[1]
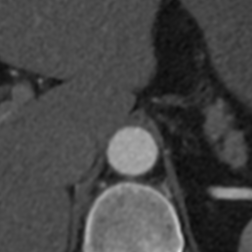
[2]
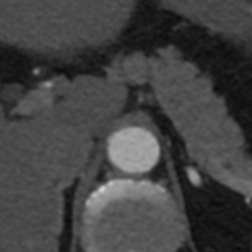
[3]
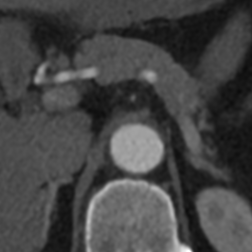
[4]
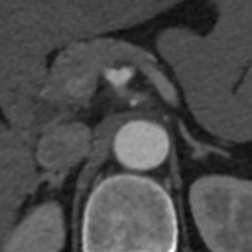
CT angiogram of the aorta, axial stack going downward.
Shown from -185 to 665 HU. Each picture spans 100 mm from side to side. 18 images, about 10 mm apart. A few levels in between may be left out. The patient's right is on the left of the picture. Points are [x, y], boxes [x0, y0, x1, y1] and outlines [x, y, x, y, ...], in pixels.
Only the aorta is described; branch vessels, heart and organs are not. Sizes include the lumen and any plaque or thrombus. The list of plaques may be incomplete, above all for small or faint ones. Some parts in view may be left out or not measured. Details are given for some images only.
Image 3. Aorta [111, 125, 162, 171]: normal, about 20 mm across.
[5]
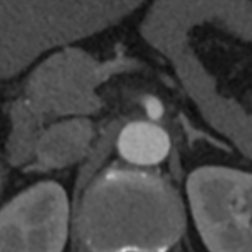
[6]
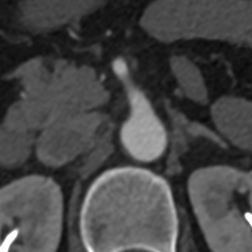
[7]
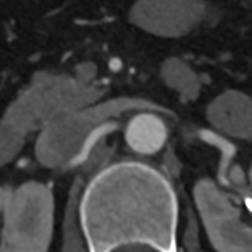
Image 6. Aorta [123, 112, 166, 160]: normal, measuring 20 by 17 mm.
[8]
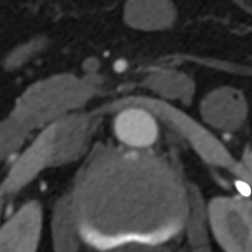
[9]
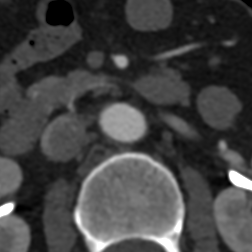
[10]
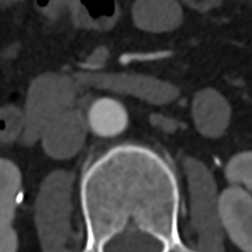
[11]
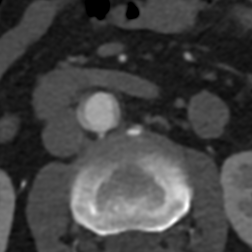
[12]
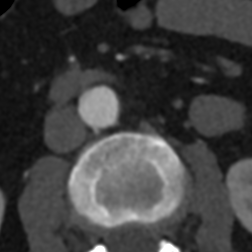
Image 12. Abdominal aorta [79, 88, 117, 126]: normal, about 16 mm across.
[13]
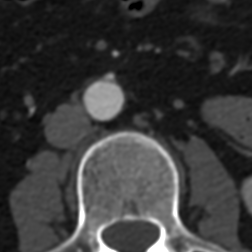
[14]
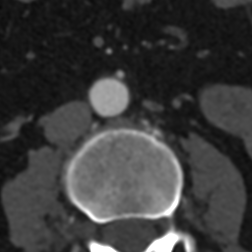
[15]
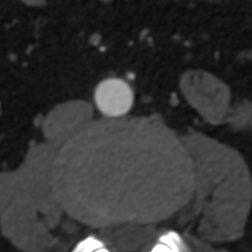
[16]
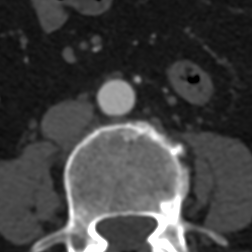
Image 15. Abdominal aorta [96, 80, 132, 114]: normal, measuring 15 by 14 mm.
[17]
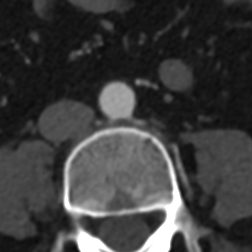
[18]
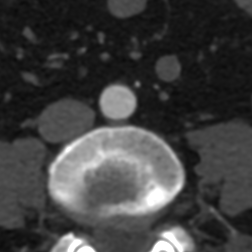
Image 18. Abdominal aorta [101, 86, 133, 117]: normal, 14 x 13 mm.
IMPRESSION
Normal aorta on these images.